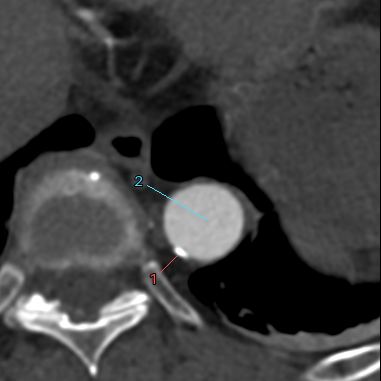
Transverse CT angiogram image through the chest.
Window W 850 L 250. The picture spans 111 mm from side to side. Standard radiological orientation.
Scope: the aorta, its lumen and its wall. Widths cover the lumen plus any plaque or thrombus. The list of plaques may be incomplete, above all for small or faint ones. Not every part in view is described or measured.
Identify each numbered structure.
1. Wall calcification in the descending thoracic aorta.
2. Lumen of the descending thoracic aorta.
No aneurysm, dissection or stenosis here. Atherosclerosis, with calcified plaque.